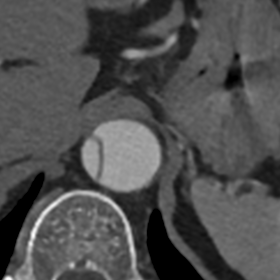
Axial CT angiography image of the aorta.
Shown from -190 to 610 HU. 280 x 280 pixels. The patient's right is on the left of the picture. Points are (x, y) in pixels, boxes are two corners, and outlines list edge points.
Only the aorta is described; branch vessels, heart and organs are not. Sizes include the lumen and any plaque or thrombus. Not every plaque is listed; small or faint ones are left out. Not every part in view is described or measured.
Aorta:
Aorta (81, 117)-(161, 192): dissection, with two lumens. True lumen: outline (92, 134) (103, 150) (101, 170) (95, 177) (86, 171) (81, 159) (83, 143), along the right wall, about 300 HU. False lumen: (131, 155), about 300 HU.
Conclusion:
Dissection of the aorta.